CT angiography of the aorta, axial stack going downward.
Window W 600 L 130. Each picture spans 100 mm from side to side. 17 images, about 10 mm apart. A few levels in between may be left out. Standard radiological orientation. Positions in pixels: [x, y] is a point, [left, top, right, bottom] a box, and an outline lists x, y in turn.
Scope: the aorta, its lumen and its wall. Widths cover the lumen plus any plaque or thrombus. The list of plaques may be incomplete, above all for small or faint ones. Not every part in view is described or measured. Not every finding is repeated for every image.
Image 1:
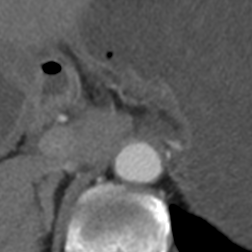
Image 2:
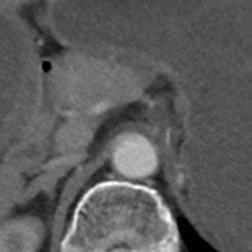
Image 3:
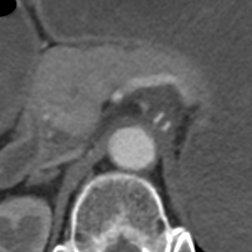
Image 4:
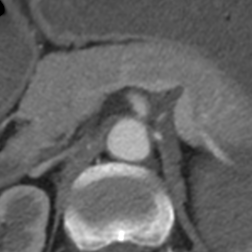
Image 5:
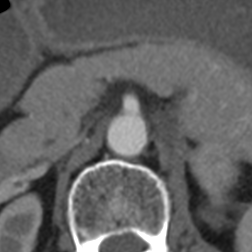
Image 2. Aorta [113, 135, 155, 176]: not aneurysmal, dissected or narrowed, 18 x 16 mm.
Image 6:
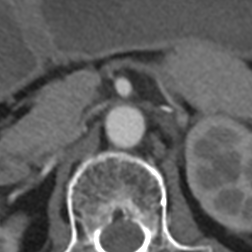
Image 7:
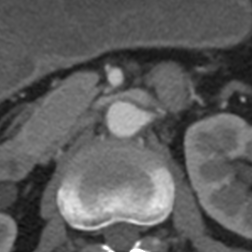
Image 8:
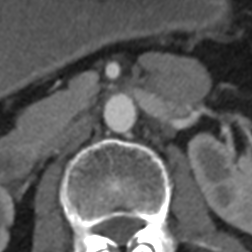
Image 7. Abdominal aorta [108, 102, 143, 136]: no aneurysm, dissection or stenosis, diameter about 14 mm.
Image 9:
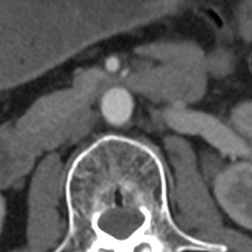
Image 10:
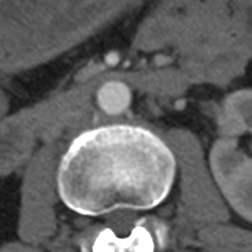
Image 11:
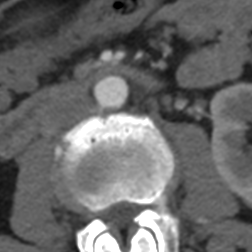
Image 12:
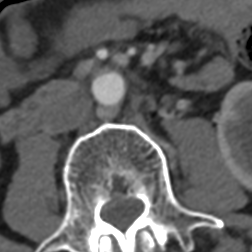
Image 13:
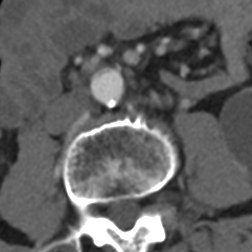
Image 12. Abdominal aorta [93, 73, 122, 104]: single lumen, without aneurysm or stenosis, diameter about 12 mm.
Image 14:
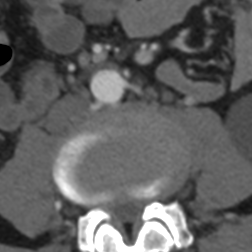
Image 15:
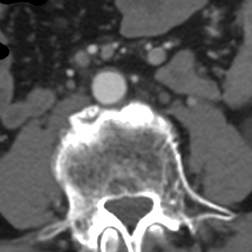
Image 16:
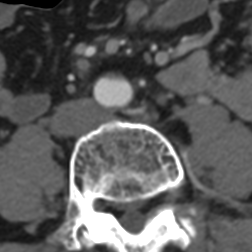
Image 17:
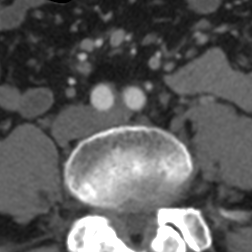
Image 17. Right iliac artery [102, 93]: no dissection or stenosis seen.
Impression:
No aneurysm, dissection or stenosis on these images. Atherosclerosis, with calcified plaque and non-calcified plaque or thrombus.